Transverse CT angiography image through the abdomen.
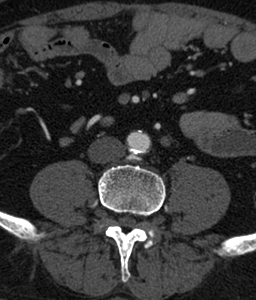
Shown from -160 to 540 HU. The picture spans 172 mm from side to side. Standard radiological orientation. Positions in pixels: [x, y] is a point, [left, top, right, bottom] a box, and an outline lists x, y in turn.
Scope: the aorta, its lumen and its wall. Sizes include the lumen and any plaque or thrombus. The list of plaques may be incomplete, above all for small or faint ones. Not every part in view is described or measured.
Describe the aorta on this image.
[{"segment": "abdominal aorta", "location": "[128, 131, 148, 154]", "finding": "not aneurysmal, dissected or narrowed", "size": "measuring 16 by 14 mm", "patent lumen": "outline [139, 132, 148, 138, 148, 147, 143, 150, 131, 147, 128, 141, 128, 136, 131, 133]", "calcified plaque": "[135, 151], on the posterior side"}]